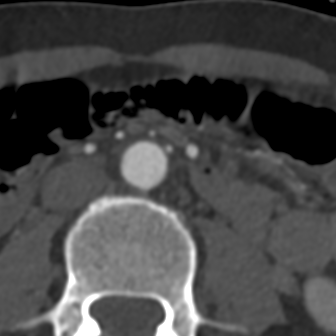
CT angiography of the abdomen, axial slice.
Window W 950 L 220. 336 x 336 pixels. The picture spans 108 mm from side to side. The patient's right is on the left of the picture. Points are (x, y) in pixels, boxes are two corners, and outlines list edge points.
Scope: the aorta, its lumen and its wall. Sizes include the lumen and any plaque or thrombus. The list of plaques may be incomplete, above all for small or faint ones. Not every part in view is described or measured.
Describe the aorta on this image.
Abdominal aorta (121, 141)-(166, 188): unremarkable, about 15 mm across.